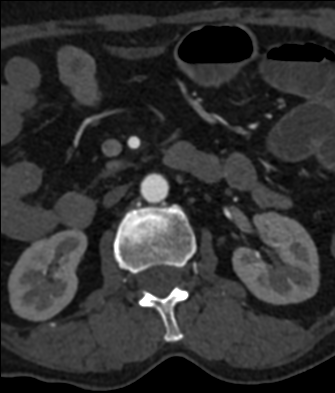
CT angiogram of the abdomen, axial slice.
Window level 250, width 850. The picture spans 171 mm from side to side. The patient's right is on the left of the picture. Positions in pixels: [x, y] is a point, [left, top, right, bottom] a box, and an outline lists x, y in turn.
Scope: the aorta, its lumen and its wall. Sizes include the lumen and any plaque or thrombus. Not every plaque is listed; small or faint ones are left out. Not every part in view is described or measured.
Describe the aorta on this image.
Abdominal aorta: [141, 174, 167, 202]
- finding: normal
- size: 15 x 14 mm